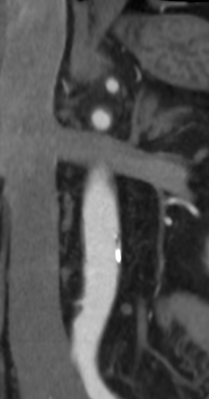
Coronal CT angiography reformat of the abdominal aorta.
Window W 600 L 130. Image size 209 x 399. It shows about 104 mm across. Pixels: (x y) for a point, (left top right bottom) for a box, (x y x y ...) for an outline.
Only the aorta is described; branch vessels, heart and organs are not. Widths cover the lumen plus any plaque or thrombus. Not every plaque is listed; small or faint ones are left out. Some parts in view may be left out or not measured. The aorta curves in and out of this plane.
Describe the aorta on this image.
Abdominal aorta (72 170 120 371): no aneurysm, dissection or stenosis, greatest width here about 17 mm. Non-calcified wall material: (110 183), about 70 HU. Wall calcification: (118 256).